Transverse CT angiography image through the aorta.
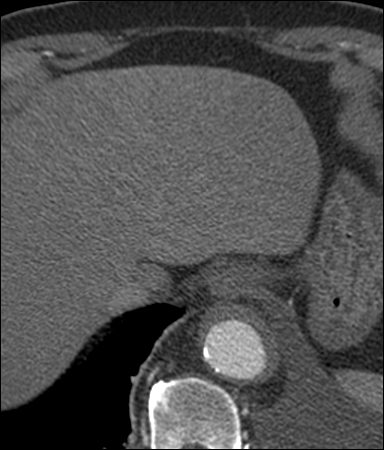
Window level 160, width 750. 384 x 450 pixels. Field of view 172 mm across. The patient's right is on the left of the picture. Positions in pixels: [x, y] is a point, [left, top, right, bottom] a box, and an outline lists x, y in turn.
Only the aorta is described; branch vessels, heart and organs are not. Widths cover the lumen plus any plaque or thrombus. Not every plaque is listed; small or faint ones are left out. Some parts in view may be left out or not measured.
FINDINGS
Aorta [194, 306, 276, 383]: dissected, with a true and a false lumen, about 32 mm wide, cut at a slant. True lumen: outline [232, 320, 250, 326, 259, 338, 264, 352, 263, 366, 252, 377, 228, 375, 210, 360, 210, 345, 206, 344, 207, 335, 212, 327], about 290 HU. False lumen: outline [216, 306, 239, 306, 254, 312, 267, 325, 276, 348, 276, 362, 269, 377, 259, 380, 258, 376, 257, 380, 253, 380, 253, 377, 264, 368, 266, 353, 261, 344, 262, 338, 243, 321, 233, 318, 216, 323, 210, 328, 204, 344, 200, 343, 201, 320], on the left anterior side, about 60 HU.
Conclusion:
Dissection of the aorta.